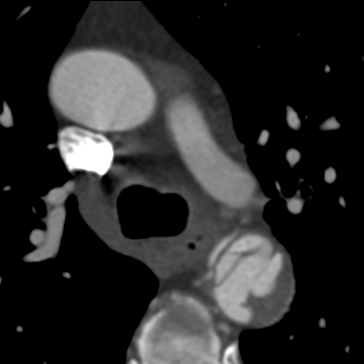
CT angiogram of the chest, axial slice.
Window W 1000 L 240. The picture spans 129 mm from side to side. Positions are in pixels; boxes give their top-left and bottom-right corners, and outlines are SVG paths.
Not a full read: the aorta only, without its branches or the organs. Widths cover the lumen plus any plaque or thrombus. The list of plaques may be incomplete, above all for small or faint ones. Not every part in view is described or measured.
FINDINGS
Ascending aorta outline M85 49L118 53L143 72L156 95L154 108L144 122L122 131L93 133L68 118L55 105L51 97V78L55 68L64 57Z: not aneurysmal, dissected or narrowed, short axis about 29 mm (oblique cut).
Descending thoracic aorta outline M231 234H259L280 247L288 267L292 295L273 322H237L217 308L208 280V257L214 247Z: dissection, 34 x 29 mm. True lumen: outline M231 234L237 238L244 234H259L271 244V254L279 252L282 259L273 260L250 248L241 253L242 256L220 280L215 281L208 276V257L214 247Z, on the right anterior side. False lumen: outline M250 249L280 262L282 267L275 287L267 295H248L246 304L252 310L250 320L237 322L217 307L212 289L244 255L249 254Z, about 410 HU. Non-calcified plaque or thrombus: (x=267, y=309), on the left posterior side; (x=275, y=247), on the left anterior side.
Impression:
Dissection of the descending thoracic aorta. The ascending aorta is spared here and on the rest of the scan: Stanford type B.